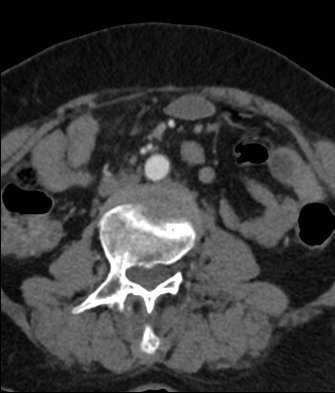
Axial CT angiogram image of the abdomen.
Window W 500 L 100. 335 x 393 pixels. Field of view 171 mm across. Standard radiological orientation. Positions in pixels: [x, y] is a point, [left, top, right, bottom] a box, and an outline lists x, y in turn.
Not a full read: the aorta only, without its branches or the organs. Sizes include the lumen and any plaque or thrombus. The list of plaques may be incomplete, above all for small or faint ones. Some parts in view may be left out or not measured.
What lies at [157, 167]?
Contrast-filled lumen of the abdominal aorta.
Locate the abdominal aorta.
Outline [153, 156, 161, 156, 168, 163, 167, 172, 159, 178, 149, 177, 145, 171, 147, 162].
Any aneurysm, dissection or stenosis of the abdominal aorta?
Not aneurysmal, dissected or narrowed.
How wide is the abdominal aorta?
Measuring 13 by 11 mm.
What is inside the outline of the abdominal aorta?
Contrast-filled lumen: about 230 HU.